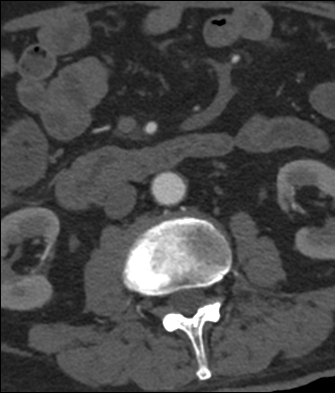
Transverse CT angiography image through the abdomen.
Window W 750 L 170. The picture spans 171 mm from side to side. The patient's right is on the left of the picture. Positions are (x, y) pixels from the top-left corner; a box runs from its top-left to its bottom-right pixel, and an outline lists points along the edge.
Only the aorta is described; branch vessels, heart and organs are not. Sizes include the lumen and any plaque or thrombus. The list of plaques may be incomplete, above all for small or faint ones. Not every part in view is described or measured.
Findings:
Abdominal aorta (152, 172)-(188, 203): not aneurysmal, dissected or narrowed, 19 x 16 mm.
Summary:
No aneurysm, dissection or stenosis here.